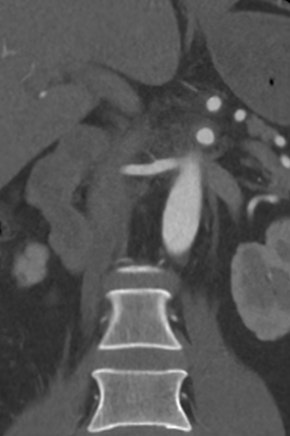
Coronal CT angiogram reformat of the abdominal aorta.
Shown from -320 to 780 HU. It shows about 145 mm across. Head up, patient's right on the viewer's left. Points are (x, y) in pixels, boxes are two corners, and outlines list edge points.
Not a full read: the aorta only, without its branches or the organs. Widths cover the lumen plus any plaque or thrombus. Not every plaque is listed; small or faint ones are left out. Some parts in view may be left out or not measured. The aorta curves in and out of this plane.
FINDINGS
Abdominal aorta (162, 158)-(201, 253): single lumen, without aneurysm or stenosis, greatest width here about 18 mm.
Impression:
No aneurysm, dissection or stenosis here.